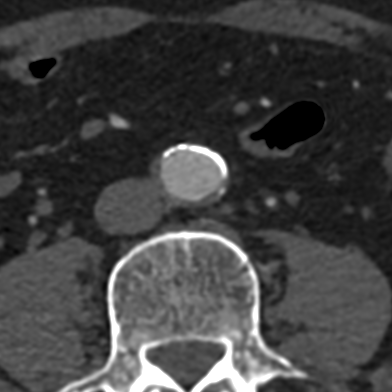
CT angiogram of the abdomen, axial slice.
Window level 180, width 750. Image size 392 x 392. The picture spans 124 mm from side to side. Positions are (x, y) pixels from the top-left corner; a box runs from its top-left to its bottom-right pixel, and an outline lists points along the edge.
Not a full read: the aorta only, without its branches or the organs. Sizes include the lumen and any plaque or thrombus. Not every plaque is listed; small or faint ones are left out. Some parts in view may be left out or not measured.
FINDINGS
Abdominal aorta outline (176, 145) (206, 147) (226, 163) (226, 189) (218, 199) (206, 205) (180, 205) (163, 192) (155, 166): no aneurysm, dissection or stenosis, about 19 mm wide, cut at a slant. Contrast-filled lumen: outline (189, 153) (204, 157) (206, 164) (212, 163) (220, 178) (219, 184) (199, 199) (185, 199) (170, 192) (162, 176) (164, 162) (174, 156) (187, 157). Non-calcified plaque or thrombus: (210, 198), on the left posterior side, about 50 HU. Wall calcification: (216, 157), on the left anterior side.
Conclusion:
No aneurysm, dissection or stenosis here. Atherosclerosis, with calcified and non-calcified wall material.